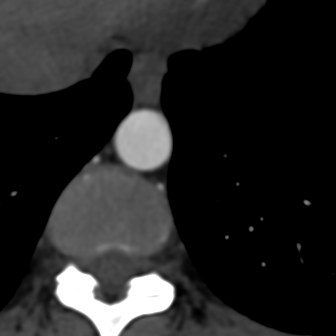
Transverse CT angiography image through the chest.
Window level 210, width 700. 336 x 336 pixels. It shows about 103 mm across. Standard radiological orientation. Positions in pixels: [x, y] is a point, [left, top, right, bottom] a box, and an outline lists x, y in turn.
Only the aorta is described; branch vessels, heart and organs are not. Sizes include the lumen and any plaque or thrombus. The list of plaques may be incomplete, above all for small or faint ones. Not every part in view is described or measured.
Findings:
Descending aorta [116, 111, 169, 169]: normal, diameter about 18 mm.
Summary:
Normal aorta here.